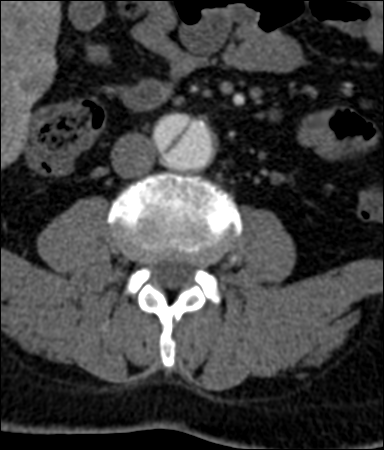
CT angiogram of the abdomen, axial slice.
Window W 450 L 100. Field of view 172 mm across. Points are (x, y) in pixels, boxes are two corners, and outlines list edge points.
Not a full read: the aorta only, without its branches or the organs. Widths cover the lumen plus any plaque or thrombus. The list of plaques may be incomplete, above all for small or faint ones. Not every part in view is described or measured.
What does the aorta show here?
[{"segment": "abdominal aorta", "location": "outline (171, 114) (185, 114) (191, 119) (201, 120) (206, 125) (212, 153) (203, 167) (177, 170) (161, 161) (161, 154) (155, 145) (155, 127) (164, 117)", "finding": "dissection", "size": "28 x 24 mm", "true lumen": "outline (171, 114) (185, 114) (191, 122) (181, 134) (171, 140) (161, 154) (155, 145) (155, 127) (164, 117), on the right anterior side, near 190 HU", "false lumen": "outline (199, 121) (203, 122) (206, 131) (209, 132) (212, 147) (209, 161) (203, 167) (188, 170) (168, 167) (164, 155) (176, 147) (192, 122), on the left posterior side, near 190 HU"}]